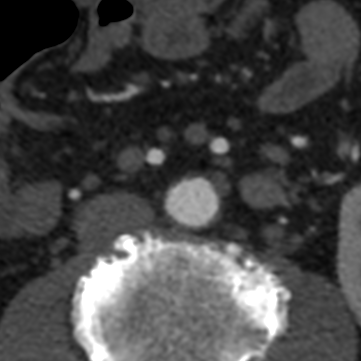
CT angiography of the abdomen, axial slice.
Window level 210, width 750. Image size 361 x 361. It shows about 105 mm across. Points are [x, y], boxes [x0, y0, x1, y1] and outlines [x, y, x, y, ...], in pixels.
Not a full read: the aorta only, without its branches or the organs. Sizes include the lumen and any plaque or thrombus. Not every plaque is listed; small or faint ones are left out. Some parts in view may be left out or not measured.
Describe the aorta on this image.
Abdominal aorta: [167, 180, 215, 225]
- finding: single lumen, without aneurysm or stenosis
- size: measuring 14 by 13 mm